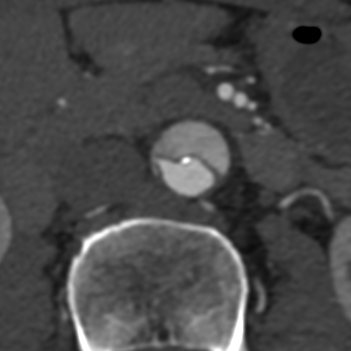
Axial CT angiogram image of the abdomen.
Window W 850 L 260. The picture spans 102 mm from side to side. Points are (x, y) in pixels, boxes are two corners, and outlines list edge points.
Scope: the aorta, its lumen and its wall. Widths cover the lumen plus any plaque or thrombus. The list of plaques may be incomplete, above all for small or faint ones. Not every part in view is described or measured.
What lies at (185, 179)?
True lumen of the abdominal aorta.
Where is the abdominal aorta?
(154, 123)-(227, 196).
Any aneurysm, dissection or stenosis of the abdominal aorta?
Dissection, with two lumens.
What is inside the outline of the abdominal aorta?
True lumen: outline (156, 158) (189, 162) (191, 167) (202, 164) (215, 181) (196, 196) (182, 196) (165, 183), on the posterior side. False lumen: outline (177, 123) (203, 123) (213, 128) (227, 147) (227, 167) (219, 173) (207, 166) (206, 159) (198, 163) (189, 147) (179, 158) (154, 152) (154, 146) (159, 146) (163, 135), on the anterior side, about 270 HU. Wall calcification: (186, 160).
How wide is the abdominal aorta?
Diameter about 21 mm.